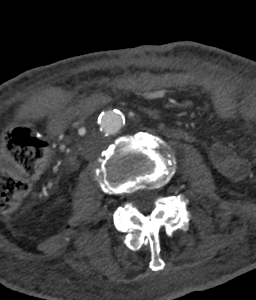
Transverse CT angiogram image through the abdomen.
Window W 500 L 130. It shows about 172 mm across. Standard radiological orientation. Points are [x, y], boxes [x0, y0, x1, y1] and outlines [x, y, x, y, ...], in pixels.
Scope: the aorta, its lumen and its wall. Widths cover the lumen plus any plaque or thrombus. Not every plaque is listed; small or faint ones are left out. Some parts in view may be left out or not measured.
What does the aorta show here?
Abdominal aorta [97, 109, 125, 134]: no aneurysm, dissection or stenosis, measuring 20 by 16 mm. Lumen: about 210 HU. Wall calcification: [99, 118], along the right wall; [101, 129], along the right posterior wall; [117, 111], along the left anterior wall.